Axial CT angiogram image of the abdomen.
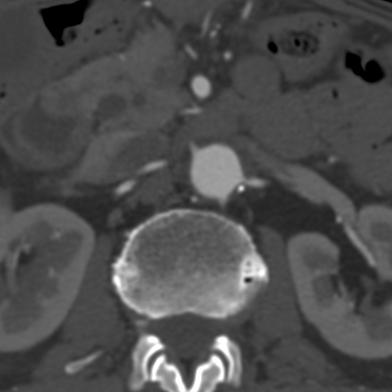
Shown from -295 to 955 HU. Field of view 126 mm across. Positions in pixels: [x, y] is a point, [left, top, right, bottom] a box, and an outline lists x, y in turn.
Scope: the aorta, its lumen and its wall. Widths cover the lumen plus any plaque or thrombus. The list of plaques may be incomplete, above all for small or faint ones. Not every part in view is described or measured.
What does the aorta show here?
Abdominal aorta [190, 143, 247, 200]: no aneurysm, dissection or stenosis, 20 x 18 mm. Wall calcification: [241, 188], on the left posterior side.